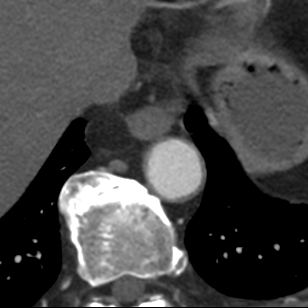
CT angiography of the aorta, axial slice.
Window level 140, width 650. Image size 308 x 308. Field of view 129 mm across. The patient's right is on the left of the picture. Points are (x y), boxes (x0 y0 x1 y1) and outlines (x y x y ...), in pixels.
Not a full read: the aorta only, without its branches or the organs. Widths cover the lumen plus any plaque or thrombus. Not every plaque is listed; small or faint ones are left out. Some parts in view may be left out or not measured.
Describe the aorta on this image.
Aorta (150 140 200 197): not aneurysmal, dissected or narrowed, measuring 24 by 21 mm. Lumen: near 290 HU.